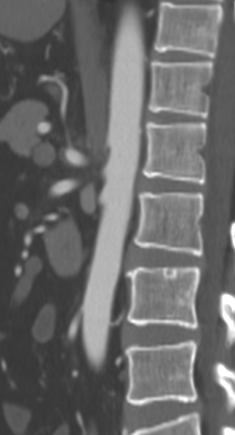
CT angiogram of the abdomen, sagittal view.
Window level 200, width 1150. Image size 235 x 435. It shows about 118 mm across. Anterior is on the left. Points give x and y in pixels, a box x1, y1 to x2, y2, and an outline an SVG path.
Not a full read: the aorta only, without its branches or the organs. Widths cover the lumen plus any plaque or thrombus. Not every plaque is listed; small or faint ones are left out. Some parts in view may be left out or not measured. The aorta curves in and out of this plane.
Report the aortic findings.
Aorta from the descending thoracic part to the abdominal part outline M125 13H134L137 18L144 56L140 146L120 268L110 303L104 356L99 362H93L83 339V300L102 219L103 205L99 196L105 183L103 168L110 154L106 140L111 78L118 30Z: normal, only partly in this plane.